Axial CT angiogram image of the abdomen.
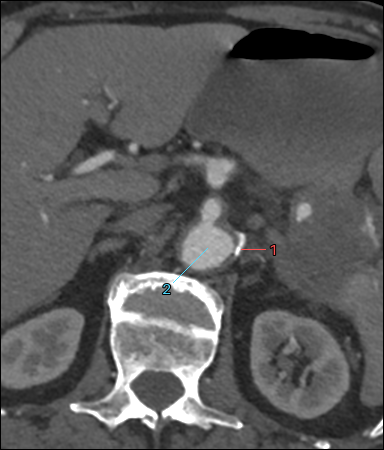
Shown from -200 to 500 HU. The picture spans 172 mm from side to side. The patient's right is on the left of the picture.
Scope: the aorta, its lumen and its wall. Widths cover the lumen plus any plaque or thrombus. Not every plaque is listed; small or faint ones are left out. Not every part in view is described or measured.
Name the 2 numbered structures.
1. Wall calcification in the abdominal aorta.
2. Patent lumen of the abdominal aorta.
No aneurysm, dissection or stenosis here. Atherosclerosis, with aortic wall calcification.